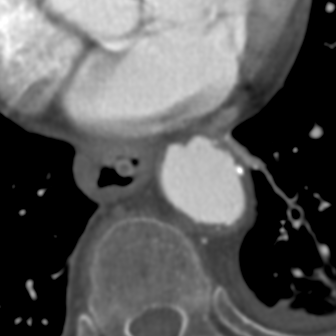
Transverse CT angiogram image through the aorta.
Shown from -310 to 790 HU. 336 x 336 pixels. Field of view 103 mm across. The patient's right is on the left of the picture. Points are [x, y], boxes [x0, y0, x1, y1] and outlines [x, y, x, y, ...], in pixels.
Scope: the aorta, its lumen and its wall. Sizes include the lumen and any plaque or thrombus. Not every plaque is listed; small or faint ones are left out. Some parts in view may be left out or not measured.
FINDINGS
Aorta outline [198, 135, 213, 138, 233, 158, 252, 190, 248, 215, 226, 230, 201, 226, 175, 206, 162, 187, 166, 151, 173, 144, 184, 144]: not aneurysmal, dissected or narrowed, about 23 mm wide, cut at a slant. Non-calcified plaque or thrombus: outline [243, 175, 252, 190, 252, 204, 245, 217, 240, 184], on the left side, near 50 HU. Wall calcification: [239, 170], on the left anterior side.
Summary:
No aneurysm, dissection or stenosis here. Atherosclerosis, with calcified plaque and non-calcified plaque or thrombus.